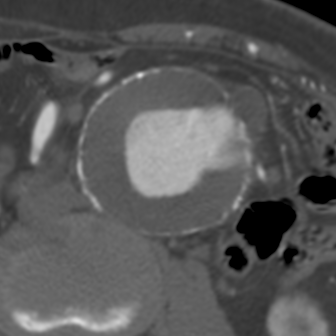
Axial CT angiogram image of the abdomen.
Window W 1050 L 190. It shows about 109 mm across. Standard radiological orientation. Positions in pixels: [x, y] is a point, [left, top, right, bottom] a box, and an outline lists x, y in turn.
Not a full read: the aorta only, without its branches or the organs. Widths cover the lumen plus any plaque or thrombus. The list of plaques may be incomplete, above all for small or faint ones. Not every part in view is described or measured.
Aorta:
Abdominal aorta outline [147, 70, 181, 70, 207, 80, 237, 108, 249, 128, 254, 143, 254, 171, 249, 187, 237, 207, 206, 230, 162, 234, 127, 228, 98, 212, 81, 191, 77, 149, 91, 106, 127, 76]: aneurysmal, 58 x 54 mm. Patent lumen: [168, 151]. Non-calcified wall material: [107, 167]; [245, 145], on the left side.
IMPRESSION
Aneurysm of the abdominal aorta. Non-calcified plaque or thrombus.